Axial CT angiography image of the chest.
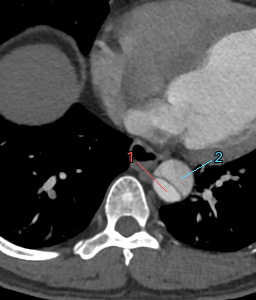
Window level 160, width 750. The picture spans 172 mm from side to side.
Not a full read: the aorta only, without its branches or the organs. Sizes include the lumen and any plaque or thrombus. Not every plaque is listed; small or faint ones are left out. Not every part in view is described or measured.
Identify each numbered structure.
1. True lumen of the descending aorta.
2. False lumen of the descending aorta.
Dissection of the descending aorta.